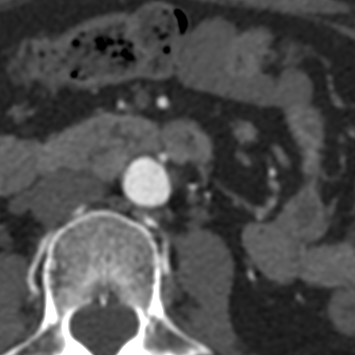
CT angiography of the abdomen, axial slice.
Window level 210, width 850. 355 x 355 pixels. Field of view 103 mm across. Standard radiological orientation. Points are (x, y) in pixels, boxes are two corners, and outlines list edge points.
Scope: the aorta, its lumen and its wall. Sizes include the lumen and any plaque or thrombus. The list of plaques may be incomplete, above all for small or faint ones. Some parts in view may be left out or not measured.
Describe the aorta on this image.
Abdominal aorta: (122, 157)-(170, 206)
- finding: not aneurysmal, dissected or narrowed
- size: 15 x 14 mm